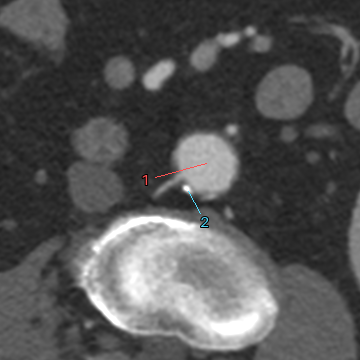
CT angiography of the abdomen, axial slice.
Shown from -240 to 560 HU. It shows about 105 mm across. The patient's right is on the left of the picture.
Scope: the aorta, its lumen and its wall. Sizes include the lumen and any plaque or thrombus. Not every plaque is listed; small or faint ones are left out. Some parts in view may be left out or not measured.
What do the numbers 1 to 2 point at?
1. Lumen of the abdominal aorta.
2. Wall calcification in the abdominal aorta.
No aneurysm, dissection or stenosis here. Atherosclerosis, with calcified plaque.